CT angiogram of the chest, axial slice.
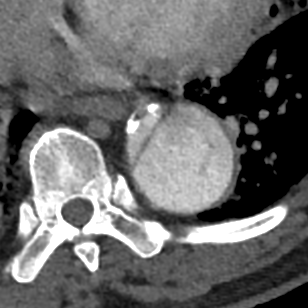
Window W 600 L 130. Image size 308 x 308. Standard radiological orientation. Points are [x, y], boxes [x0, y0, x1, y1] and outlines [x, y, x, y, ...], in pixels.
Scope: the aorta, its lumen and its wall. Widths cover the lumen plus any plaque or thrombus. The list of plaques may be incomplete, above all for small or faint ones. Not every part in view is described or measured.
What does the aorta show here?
Descending thoracic aorta outline [153, 103, 160, 103, 167, 108, 177, 103, 196, 105, 216, 118, 220, 127, 232, 138, 238, 152, 238, 177, 232, 191, 219, 204, 195, 212, 170, 212, 165, 208, 154, 208, 148, 197, 136, 188, 125, 148, 128, 142, 125, 127, 134, 110, 144, 110]: dissected, with a true and a false lumen. True lumen: outline [146, 108, 153, 116, 161, 110, 161, 118, 167, 121, 167, 126, 137, 186, 125, 145, 128, 134, 138, 128], on the right side, about 220 HU. False lumen: [192, 145], about 260 HU. Calcified plaque: [133, 125], on the right anterior side; [151, 107], on the right anterior side.